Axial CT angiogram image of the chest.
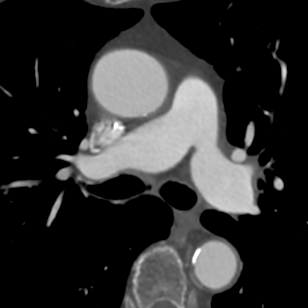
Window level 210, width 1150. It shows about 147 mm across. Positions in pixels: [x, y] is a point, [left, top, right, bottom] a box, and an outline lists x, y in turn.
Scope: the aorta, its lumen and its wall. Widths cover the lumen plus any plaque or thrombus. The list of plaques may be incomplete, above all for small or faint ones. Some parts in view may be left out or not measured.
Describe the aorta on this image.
[{"segment": "ascending aorta", "location": "[93, 51, 165, 116]", "finding": "no aneurysm, dissection or stenosis", "size": "about 34 mm across", "lumen": "near 440 HU"},
{"segment": "descending thoracic aorta", "location": "[190, 243, 238, 291]", "finding": "no aneurysm, dissection or stenosis", "size": "measuring 24 by 23 mm", "lumen": "[215, 264], about 420 HU", "calcified plaque": "[197, 252], along the right anterior wall"}]